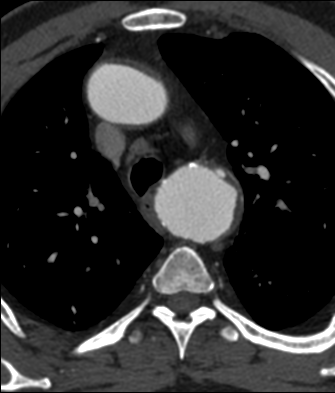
Transverse CT angiogram image through the chest.
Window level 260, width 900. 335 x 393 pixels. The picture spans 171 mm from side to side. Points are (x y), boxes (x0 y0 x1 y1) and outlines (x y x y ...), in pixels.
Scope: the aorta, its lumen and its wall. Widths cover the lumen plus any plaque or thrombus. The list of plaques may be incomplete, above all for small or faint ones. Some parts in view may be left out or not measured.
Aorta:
Ascending aorta (89 66 164 122): not aneurysmal, dissected or narrowed, about 28 mm wide, cut at a slant.
Descending aorta (153 161 236 243): aneurysmal dilatation, diameter about 41 mm. Wall calcification: (191 165), on the anterior side.
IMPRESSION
Aneurysm of the descending aorta. Calcified plaque.